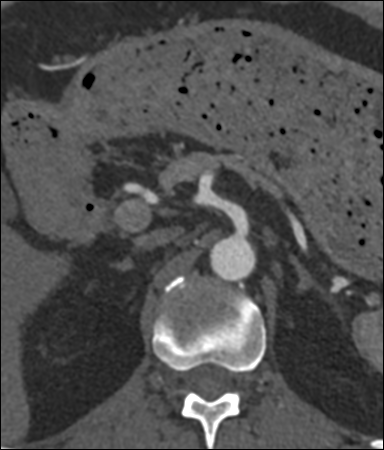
Axial CT angiogram image of the aorta.
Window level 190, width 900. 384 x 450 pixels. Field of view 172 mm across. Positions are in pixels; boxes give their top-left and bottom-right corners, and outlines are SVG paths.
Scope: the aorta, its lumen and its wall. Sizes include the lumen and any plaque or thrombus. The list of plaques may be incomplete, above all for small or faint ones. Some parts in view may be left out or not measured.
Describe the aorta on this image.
Aorta outline M232 236H241L248 243L254 257L252 268L238 279L220 276L212 265V250L222 240Z: single lumen, without aneurysm or stenosis, 20 x 19 mm.